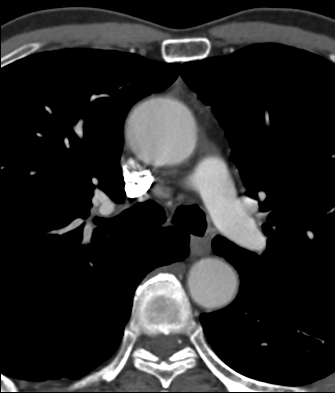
Axial CT angiography image of the chest.
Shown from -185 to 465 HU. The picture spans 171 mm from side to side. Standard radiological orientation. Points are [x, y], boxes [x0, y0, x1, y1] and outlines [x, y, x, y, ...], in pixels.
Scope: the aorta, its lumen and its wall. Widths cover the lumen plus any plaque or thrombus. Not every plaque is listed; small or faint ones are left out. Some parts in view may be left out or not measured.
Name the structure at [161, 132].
Patent lumen of the ascending aorta.
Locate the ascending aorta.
Outline [150, 100, 176, 101, 189, 111, 194, 126, 194, 144, 192, 150, 179, 161, 164, 164, 144, 161, 128, 143, 127, 132, 131, 115, 144, 102].
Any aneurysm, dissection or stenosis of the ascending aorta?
Not aneurysmal, dissected or narrowed.
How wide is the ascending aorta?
Diameter about 34 mm.
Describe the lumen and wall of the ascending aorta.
Patent lumen: near 240 HU.
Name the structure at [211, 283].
Patent lumen of the descending thoracic aorta.
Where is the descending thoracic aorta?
Outline [206, 259, 218, 261, 227, 266, 235, 278, 235, 287, 231, 296, 225, 302, 215, 306, 205, 306, 199, 303, 193, 297, 189, 285, 191, 271, 200, 261].
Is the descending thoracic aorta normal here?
Not aneurysmal, dissected or narrowed.
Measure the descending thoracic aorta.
Measuring 24 by 24 mm.
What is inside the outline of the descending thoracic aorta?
Patent lumen: near 230 HU.